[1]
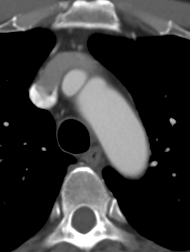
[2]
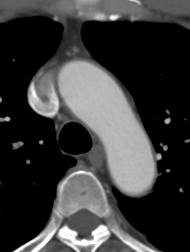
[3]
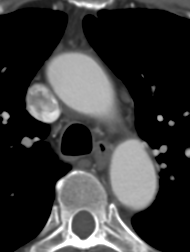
Consecutive axial CT angiography images running from head to feet.
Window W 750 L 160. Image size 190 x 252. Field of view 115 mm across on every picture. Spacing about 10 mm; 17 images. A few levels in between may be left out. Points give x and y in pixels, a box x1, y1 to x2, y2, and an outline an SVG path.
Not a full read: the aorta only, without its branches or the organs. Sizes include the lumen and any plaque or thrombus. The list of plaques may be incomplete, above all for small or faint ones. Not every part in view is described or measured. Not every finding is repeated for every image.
Image 2. Aortic arch outline M74 61L87 62L100 69L116 84L126 100L147 139L152 156L153 176L145 189L139 192H128L124 191L117 184L111 173L108 154L102 140L65 102L59 88V74L68 63Z: normal, cut lengthwise, about 30 mm wide.
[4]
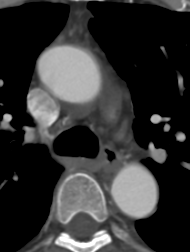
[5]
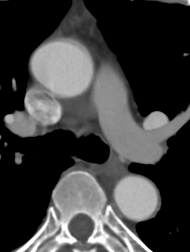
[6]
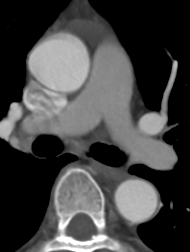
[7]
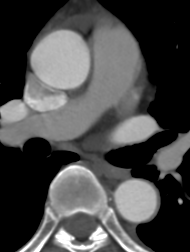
Image 4. Ascending aorta outline M55 47H71L81 50L90 57L96 66L99 74V87L97 92L88 100L70 101L62 99L56 96L41 79L39 61L47 51Z: no dissection or stenosis seen; the true width is hard to judge on this cut, about 31 mm wide, cut at a slant. Descending thoracic aorta outline M128 165H137L146 171L156 188V204L148 213L141 217L131 216L123 211L114 200L112 194L113 181Z: no aneurysm, dissection or stenosis, about 26 mm wide, cut at a slant.
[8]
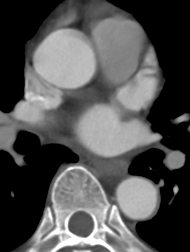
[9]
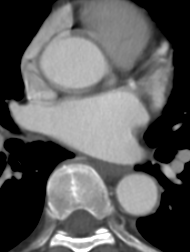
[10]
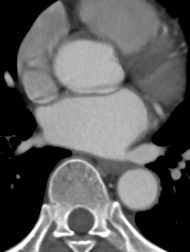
Image 9. Proximal ascending aorta outline M61 32H68L74 37L88 40L97 47L108 67V71L103 78L82 88H63L52 82L44 74L40 64L41 55L48 44Z: no dissection or stenosis seen; the true width is hard to judge on this cut, about 32 mm wide, cut at a slant. Descending thoracic aorta outline M134 174L144 175L149 178L158 190L156 204L144 213H132L125 210L118 198V185L125 177Z: single lumen, without aneurysm or stenosis, 26 x 24 mm.
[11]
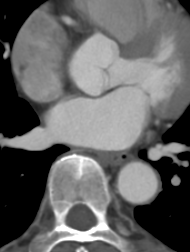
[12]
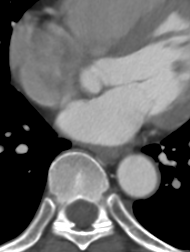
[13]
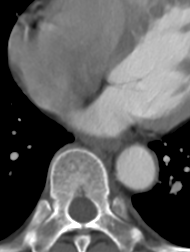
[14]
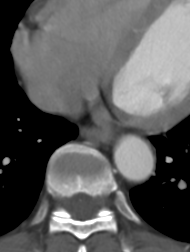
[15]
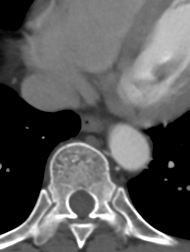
Image 12. Descending thoracic aorta outline M130 155H140L150 161L158 170V185L147 196H133L121 186L118 170L121 162Z: no aneurysm, dissection or stenosis, diameter about 25 mm.
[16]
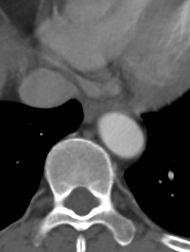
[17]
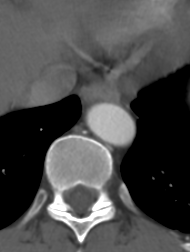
Image 17. Descending thoracic aorta outline M97 104L116 105L128 115L133 125V134L128 141L125 143H113L102 139L91 129L88 124V114Z: normal, short axis about 22 mm (oblique cut).
Summary:
Borderline calibre of the ascending aorta, seen from images 5 to 8. No dissection or stenosis on these images.